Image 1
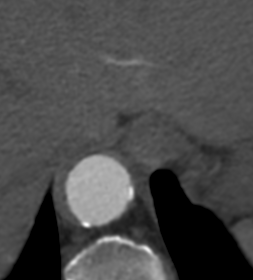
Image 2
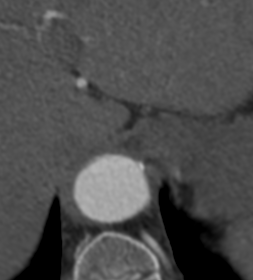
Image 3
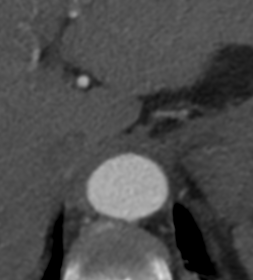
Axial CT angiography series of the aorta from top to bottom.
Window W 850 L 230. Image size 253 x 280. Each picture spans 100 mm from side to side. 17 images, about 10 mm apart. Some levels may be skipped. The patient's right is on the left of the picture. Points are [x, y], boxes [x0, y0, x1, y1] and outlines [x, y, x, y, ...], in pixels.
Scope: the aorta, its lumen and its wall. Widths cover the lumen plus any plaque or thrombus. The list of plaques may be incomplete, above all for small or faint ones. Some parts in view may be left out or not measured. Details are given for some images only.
Image 2. Aorta outline [105, 154, 135, 158, 142, 165, 149, 199, 134, 214, 117, 221, 84, 221, 76, 218, 60, 197, 62, 175, 76, 159]: no dissection or stenosis seen; the true width is hard to judge on this cut, about 27 mm wide, cut at a slant. Contrast-filled lumen: [109, 190]. Non-calcified plaque or thrombus: [68, 183], on the right side.
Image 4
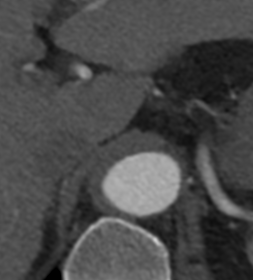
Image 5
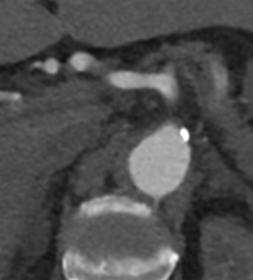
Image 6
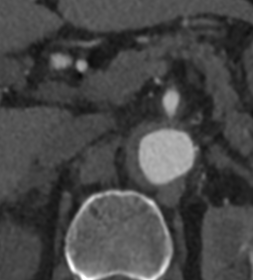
Image 6. Abdominal aorta outline [149, 122, 162, 122, 176, 131, 184, 132, 195, 147, 191, 165, 182, 174, 160, 186, 147, 186, 138, 182, 126, 165, 126, 151, 131, 135]: mild dilatation, 28 x 25 mm. Contrast-filled lumen: [166, 155]. Non-calcified plaque or thrombus: [132, 160], along the right wall.
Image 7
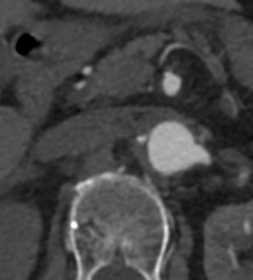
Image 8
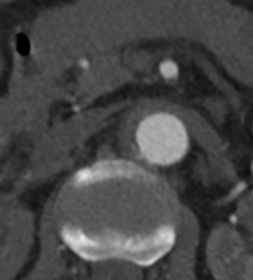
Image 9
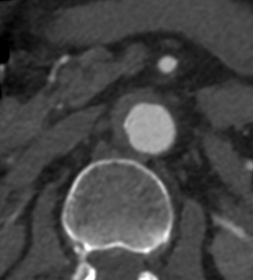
Image 7. Abdominal aorta outline [155, 114, 166, 114, 178, 119, 195, 141, 195, 153, 184, 169, 162, 172, 138, 158, 133, 146, 136, 128, 143, 119]: no aneurysm, dissection or stenosis, diameter about 24 mm. Contrast-filled lumen: [171, 146], on the left posterior side. Non-calcified plaque or thrombus: [145, 129], on the right anterior side.
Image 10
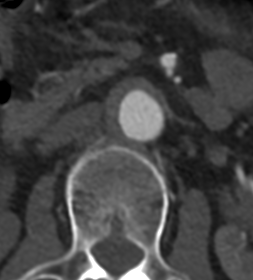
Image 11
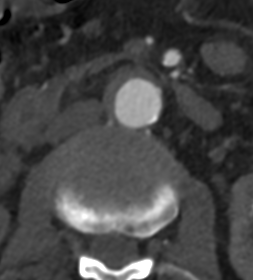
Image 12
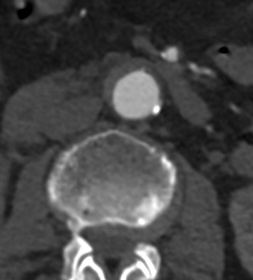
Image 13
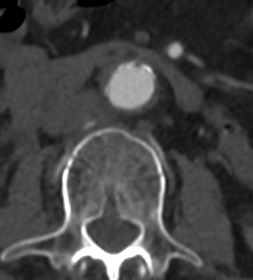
Image 11. Abdominal aorta outline [130, 65, 149, 68, 164, 88, 159, 119, 151, 126, 124, 125, 109, 109, 106, 101, 106, 90, 111, 78, 121, 68]: single lumen, without aneurysm or stenosis, 25 x 23 mm. Contrast-filled lumen: [137, 102]. Non-calcified plaque or thrombus: [127, 74], on the right anterior side. Calcified plaque: [154, 118], on the left posterior side.
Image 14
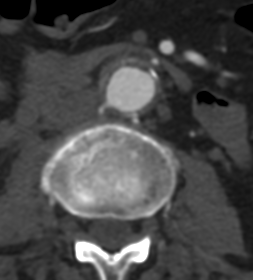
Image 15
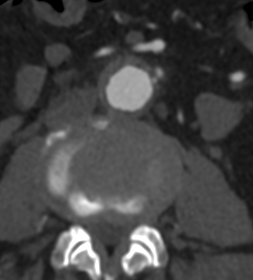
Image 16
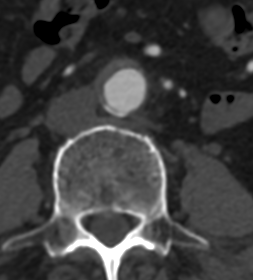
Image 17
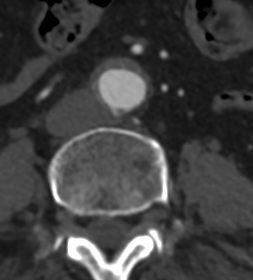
Image 16. Abdominal aorta outline [118, 60, 137, 63, 147, 78, 144, 97, 127, 116, 114, 114, 106, 108, 99, 89, 101, 73, 110, 63]: single lumen, without aneurysm or stenosis, measuring 22 by 19 mm. Contrast-filled lumen: [126, 89]. Non-calcified plaque or thrombus: [111, 69], on the anterior side.
Conclusion:
Mild dilatation of the aorta, seen from images 5 to 6. No dissection or stenosis on these images. Atherosclerosis, with calcified plaque and non-calcified plaque or thrombus.